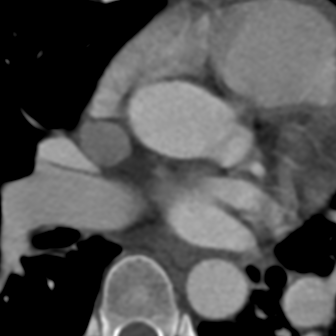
CT angiography of the chest, axial slice.
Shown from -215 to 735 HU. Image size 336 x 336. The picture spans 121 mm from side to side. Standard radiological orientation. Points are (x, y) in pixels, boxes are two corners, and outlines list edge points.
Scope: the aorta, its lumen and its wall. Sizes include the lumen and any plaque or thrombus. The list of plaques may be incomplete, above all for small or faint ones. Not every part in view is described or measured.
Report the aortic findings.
Ascending aorta (128, 71)-(250, 161): normal, short axis about 28 mm (oblique cut).
Descending aorta (188, 259)-(248, 318): normal, about 22 mm across.